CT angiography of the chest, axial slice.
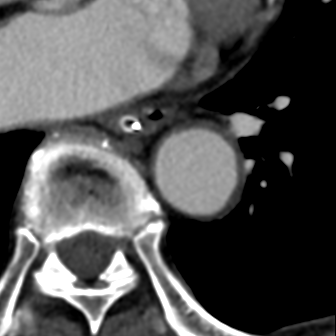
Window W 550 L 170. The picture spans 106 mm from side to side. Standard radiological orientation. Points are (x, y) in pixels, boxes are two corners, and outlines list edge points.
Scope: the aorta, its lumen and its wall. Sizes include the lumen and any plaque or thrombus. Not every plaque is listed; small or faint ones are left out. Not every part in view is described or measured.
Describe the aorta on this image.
[{"segment": "descending thoracic aorta", "location": "(151, 121)-(246, 216)", "finding": "mildly dilated", "size": "diameter about 31 mm", "contrast-filled lumen": "outline (190, 130) (216, 134) (233, 151) (235, 184) (223, 204) (212, 211) (183, 209) (169, 201) (158, 184) (156, 164) (160, 149) (173, 134)", "non-calcified wall material": "(239, 156), along the left anterior wall"}]